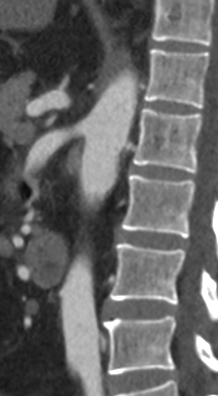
Sagittal CT angiography reformat of the abdominal aorta.
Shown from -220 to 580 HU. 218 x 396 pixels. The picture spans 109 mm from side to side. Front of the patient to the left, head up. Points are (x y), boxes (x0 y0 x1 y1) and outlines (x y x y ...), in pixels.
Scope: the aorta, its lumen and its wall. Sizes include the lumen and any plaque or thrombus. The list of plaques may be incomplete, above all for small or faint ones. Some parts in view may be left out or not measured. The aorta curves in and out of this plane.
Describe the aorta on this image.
Aorta from the diaphragm to the abdominal part outline (124 72 130 72 135 78 131 121 134 124 129 126 126 137 129 147 113 183 101 197 90 197 84 193 80 177 86 145 85 118 110 84): no aneurysm, dissection or stenosis, up to about 22 mm wide on this picture. Non-calcified plaque or thrombus: (121 155), about 80 HU.
Abdominal aorta outline (79 260 85 260 85 266 88 267 91 277 94 320 98 330 99 370 74 370 67 359 62 293 72 267): single lumen, without aneurysm or stenosis, up to about 17 mm wide on this picture.